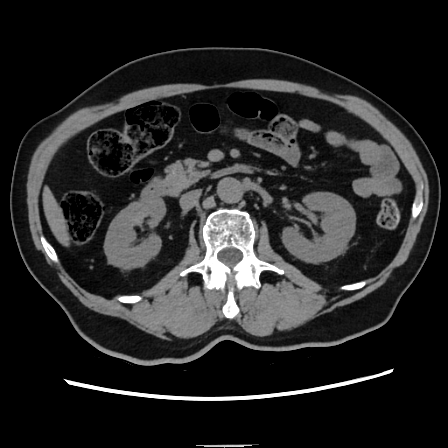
Transverse CT image through the abdomen.
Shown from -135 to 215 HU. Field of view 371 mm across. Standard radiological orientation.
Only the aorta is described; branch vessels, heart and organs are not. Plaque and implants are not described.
In view: abdominal aorta.
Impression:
This is an unenhanced scan. The aortic blood measures about 40 HU. No significant aortic disease.